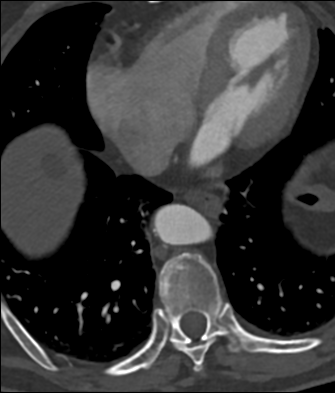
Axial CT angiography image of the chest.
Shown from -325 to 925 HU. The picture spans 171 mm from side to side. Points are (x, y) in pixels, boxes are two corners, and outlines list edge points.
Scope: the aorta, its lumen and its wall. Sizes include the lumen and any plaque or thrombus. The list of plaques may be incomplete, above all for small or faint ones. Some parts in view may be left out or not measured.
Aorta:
Descending aorta (156, 206)-(209, 243): single lumen, without aneurysm or stenosis, about 19 mm wide, cut at a slant. Patent lumen: about 450 HU.
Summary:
No aneurysm, dissection or stenosis here.